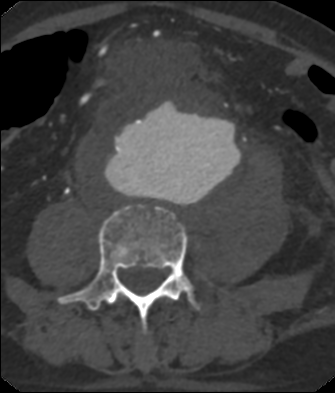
Transverse CT angiography image through the abdomen.
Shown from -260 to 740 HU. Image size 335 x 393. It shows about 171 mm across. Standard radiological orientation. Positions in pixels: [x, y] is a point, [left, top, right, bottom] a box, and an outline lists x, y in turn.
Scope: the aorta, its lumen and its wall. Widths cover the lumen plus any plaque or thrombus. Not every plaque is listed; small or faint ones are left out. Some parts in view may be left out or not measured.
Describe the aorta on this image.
Abdominal aorta: outline [180, 81, 206, 90, 232, 114, 243, 143, 244, 167, 231, 181, 202, 201, 195, 202, 188, 211, 176, 211, 157, 202, 114, 203, 102, 189, 94, 168, 101, 148, 98, 131, 103, 120, 113, 106, 129, 94]
- finding: aneurysm
- size: measuring 78 by 64 mm
- lumen: [177, 157], near 320 HU
- non-calcified wall material: [186, 99], on the anterior side; [241, 164], on the left side